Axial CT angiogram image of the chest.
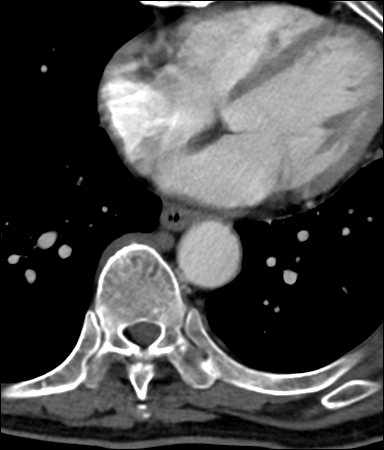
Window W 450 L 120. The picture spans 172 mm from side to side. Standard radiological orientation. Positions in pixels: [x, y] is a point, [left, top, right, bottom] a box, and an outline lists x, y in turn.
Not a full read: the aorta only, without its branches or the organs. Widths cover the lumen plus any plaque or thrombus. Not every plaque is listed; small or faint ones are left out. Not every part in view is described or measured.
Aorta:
Descending thoracic aorta outline [203, 222, 219, 222, 228, 229, 237, 243, 234, 271, 225, 281, 215, 285, 191, 281, 180, 267, 180, 245, 183, 239, 194, 225]: not aneurysmal, dissected or narrowed, diameter about 27 mm.
Conclusion:
No aneurysm, dissection or stenosis here.